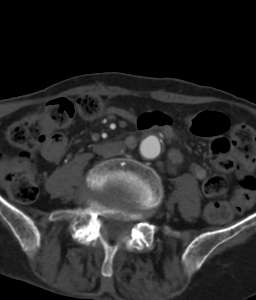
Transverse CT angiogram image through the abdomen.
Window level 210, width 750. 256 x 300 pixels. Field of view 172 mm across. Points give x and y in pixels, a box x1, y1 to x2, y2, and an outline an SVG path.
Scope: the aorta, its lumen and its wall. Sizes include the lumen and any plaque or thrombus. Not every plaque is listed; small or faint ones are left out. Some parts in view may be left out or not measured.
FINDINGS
Abdominal aorta x1=141 y1=137 x2=159 y2=157: single lumen, without aneurysm or stenosis, measuring 14 by 13 mm.
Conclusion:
No aneurysm, dissection or stenosis here.